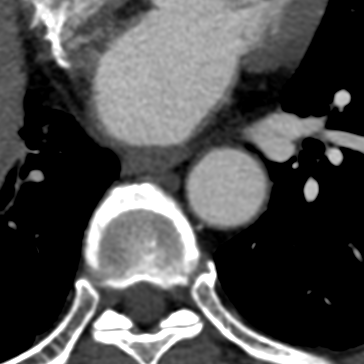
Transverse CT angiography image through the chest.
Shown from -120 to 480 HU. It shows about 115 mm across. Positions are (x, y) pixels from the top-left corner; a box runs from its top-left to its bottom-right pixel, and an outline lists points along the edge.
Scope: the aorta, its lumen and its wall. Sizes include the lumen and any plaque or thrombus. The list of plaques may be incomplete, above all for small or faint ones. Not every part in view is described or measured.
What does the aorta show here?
Descending aorta (185, 146)-(271, 231): no aneurysm, dissection or stenosis, measuring 27 by 27 mm. Patent lumen: (222, 190), near 270 HU. Non-calcified plaque or thrombus: outline (256, 160) (264, 165) (271, 182) (271, 195) (264, 212) (243, 229) (213, 229) (211, 222) (234, 224) (255, 212) (263, 189), along the left posterior wall.